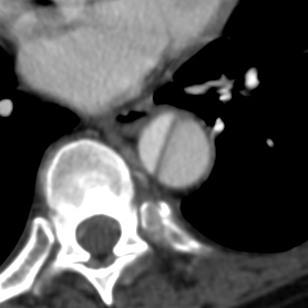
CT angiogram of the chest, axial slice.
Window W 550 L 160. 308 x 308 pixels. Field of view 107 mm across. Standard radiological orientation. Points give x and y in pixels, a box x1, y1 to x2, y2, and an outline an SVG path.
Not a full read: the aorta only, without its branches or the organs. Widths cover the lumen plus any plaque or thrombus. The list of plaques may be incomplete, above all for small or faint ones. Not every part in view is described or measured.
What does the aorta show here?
[{"segment": "descending thoracic aorta", "location": "outline M163 114H173L182 121L196 123L208 143V164L190 184L173 186L163 182L149 172L139 158L141 132Z", "finding": "dissection", "size": "about 25 mm across", "true lumen": "(x=152, y=141), along the right anterior wall", "false lumen": "outline M179 121H192L200 127L208 143V164L190 184L173 186L163 182L159 173L166 145Z, along the left posterior wall, about 260 HU"}]